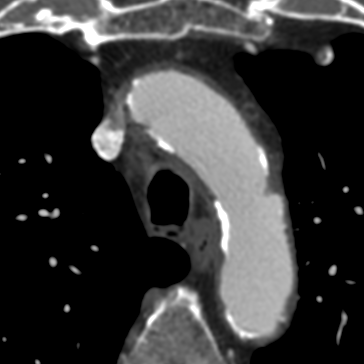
Axial CT angiography image of the upper chest.
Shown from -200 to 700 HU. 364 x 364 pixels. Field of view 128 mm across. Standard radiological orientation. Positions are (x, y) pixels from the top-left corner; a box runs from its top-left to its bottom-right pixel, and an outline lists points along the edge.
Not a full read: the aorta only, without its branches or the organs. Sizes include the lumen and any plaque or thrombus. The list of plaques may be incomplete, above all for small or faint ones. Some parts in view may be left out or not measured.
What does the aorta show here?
Aortic arch outline (157, 73) (190, 77) (223, 98) (267, 156) (265, 186) (286, 207) (284, 236) (291, 268) (290, 319) (270, 343) (239, 341) (220, 316) (218, 289) (226, 261) (209, 183) (184, 158) (171, 156) (152, 143) (140, 123) (121, 108) (121, 90) (132, 75): not aneurysmal, dissected or narrowed, cut lengthwise, about 27 mm wide. Non-calcified wall material: outline (278, 321) (287, 326) (274, 341) (264, 345) (250, 344) (253, 338) (272, 333); (287, 306). Wall calcification: (164, 145); (222, 215); (230, 318); (262, 159).